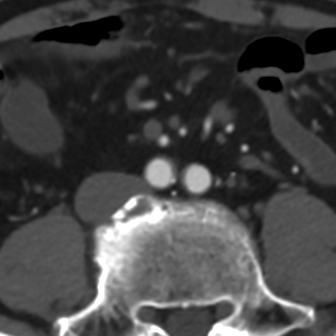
CT angiogram of the lower abdomen, axial slice.
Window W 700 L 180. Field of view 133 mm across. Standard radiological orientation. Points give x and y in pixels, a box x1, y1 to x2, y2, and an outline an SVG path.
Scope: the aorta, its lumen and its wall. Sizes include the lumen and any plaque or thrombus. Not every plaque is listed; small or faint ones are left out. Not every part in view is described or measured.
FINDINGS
Right iliac artery x1=149 y1=162 x2=170 y2=184: single lumen, without aneurysm or stenosis, diameter about 9 mm.
Left iliac artery x1=188 y1=168 x2=207 y2=190: no aneurysm, dissection or stenosis, short axis about 8 mm (oblique cut). Patent lumen: about 340 HU.
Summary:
No aneurysm, dissection or stenosis here.